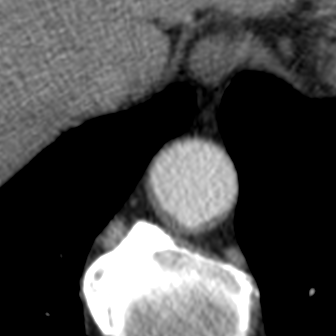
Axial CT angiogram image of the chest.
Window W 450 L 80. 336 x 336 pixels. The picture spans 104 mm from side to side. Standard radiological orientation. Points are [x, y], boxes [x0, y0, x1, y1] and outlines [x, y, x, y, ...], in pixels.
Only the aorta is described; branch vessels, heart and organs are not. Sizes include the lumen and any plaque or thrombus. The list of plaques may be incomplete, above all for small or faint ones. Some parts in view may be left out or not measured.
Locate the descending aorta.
Outline [186, 141, 214, 145, 235, 172, 235, 194, 230, 205, 197, 229, 188, 229, 171, 216, 160, 205, 151, 186, 155, 161, 175, 143].
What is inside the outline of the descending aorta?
Patent lumen: about 190 HU.
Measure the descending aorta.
About 26 mm across.
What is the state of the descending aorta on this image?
No aneurysm, dissection or stenosis.